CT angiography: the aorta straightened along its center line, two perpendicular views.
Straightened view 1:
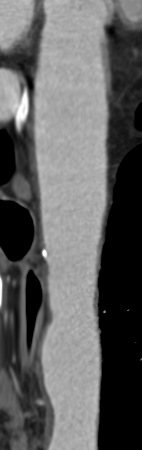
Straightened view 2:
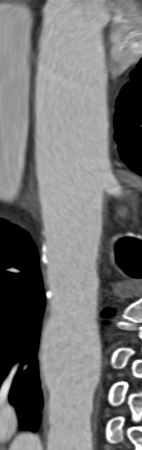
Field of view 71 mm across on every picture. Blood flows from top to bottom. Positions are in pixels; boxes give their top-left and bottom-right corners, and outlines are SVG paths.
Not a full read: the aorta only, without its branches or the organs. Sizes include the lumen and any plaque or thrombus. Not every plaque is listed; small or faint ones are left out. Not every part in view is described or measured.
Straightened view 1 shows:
Aorta from the ascending part to the descending thoracic part outline M45 0H103L106 11L98 48L105 91L106 166L92 298L100 402L94 422L95 449H45L42 438L48 416L35 369L44 370L42 347L53 322L50 264L42 252L34 126Z: slightly wide in the ascending part (borderline), with no dissection or stenosis, up to about 35 mm wide on this picture. Non-calcified plaque or thrombus: (x=50, y=422). Wall calcification: (x=44, y=253).
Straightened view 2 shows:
Aorta from the ascending part to the descending thoracic part outline M48 0H90L105 23L99 35L106 75V147L116 183L102 197L94 260V323L100 350L95 449H47L43 443L47 382L41 346L53 310L47 291L48 267L42 260L46 235L36 163V88Z: borderline in width in the ascending part, below aneurysm size; no dissection or stenosis, up to about 36 mm wide on this picture. Non-calcified plaque or thrombus: (x=47, y=426); (x=95, y=401). Wall calcification: (x=44, y=259); (x=49, y=294).
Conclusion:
Borderline calibre of the ascending aorta. Atherosclerosis, with calcified plaque and non-calcified plaque or thrombus.